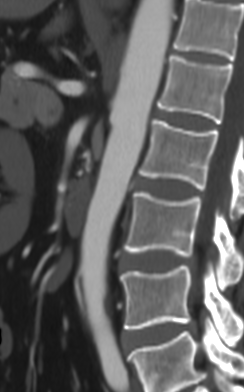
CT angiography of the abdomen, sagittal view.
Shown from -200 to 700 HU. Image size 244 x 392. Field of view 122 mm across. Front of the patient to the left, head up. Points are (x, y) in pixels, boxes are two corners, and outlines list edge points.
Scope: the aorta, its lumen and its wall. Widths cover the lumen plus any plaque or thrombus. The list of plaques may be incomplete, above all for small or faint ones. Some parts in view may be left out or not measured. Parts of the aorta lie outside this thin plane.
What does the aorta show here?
Aorta from the descending thoracic part to the abdominal part outline (143, 0) (172, 0) (173, 17) (160, 77) (146, 119) (145, 135) (107, 242) (103, 280) (105, 290) (110, 294) (111, 315) (106, 318) (115, 345) (98, 345) (88, 317) (80, 272) (83, 234) (111, 133) (111, 104) (119, 83) (120, 67): not aneurysmal, dissected or narrowed, only partly in this plane. Non-calcified wall material: (107, 304).